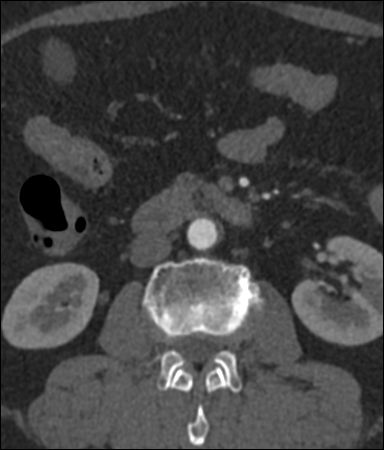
CT angiography of the abdomen, axial slice.
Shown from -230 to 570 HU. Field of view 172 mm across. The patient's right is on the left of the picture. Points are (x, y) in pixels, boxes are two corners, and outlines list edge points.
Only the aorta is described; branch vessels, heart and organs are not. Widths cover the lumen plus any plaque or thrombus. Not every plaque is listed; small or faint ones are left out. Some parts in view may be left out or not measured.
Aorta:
Abdominal aorta (189, 219)-(221, 248): single lumen, without aneurysm or stenosis, 16 x 13 mm. Non-calcified wall material: (218, 227), along the left wall, about 40 HU.
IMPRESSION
No aneurysm, dissection or stenosis here. Atherosclerosis, with non-calcified plaque or thrombus.